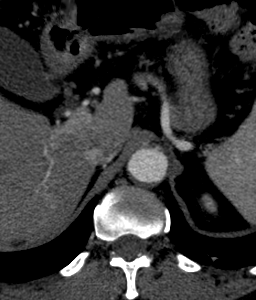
Axial CT angiogram image of the aorta.
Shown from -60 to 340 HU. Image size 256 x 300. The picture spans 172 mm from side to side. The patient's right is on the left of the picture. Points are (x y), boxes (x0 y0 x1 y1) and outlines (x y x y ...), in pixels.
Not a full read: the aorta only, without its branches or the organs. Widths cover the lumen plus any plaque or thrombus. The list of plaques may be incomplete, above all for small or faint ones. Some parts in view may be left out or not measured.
FINDINGS
Aorta (128 148 167 187): mildly dilated, diameter about 27 mm. Non-calcified plaque or thrombus: outline (131 174 142 182 160 182 151 187 143 187 136 184 131 179), on the posterior side, near 50 HU.
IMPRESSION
Mild dilatation of the aorta. Non-calcified plaque or thrombus.